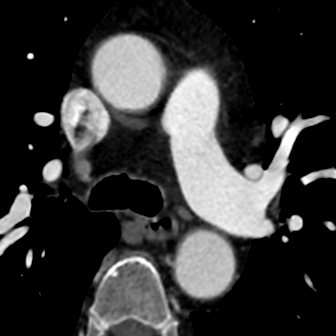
Transverse CT angiogram image through the chest.
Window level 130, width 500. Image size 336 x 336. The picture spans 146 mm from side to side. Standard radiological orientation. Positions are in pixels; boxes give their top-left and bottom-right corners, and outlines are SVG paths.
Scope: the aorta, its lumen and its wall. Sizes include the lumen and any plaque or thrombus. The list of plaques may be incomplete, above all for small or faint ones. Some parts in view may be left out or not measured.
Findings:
Ascending aorta outline M122 35H135L145 39L156 50L164 67V77L158 94L144 108H116L94 84L93 61L97 50L105 42Z: no aneurysm, dissection or stenosis, diameter about 32 mm.
Descending thoracic aorta outline M197 231L212 232L221 237L230 247L234 259V271L230 281L213 296H193L176 277L179 249L182 243Z: not aneurysmal, dissected or narrowed, measuring 29 by 26 mm. Contrast-filled lumen: near 240 HU.
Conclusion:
No aneurysm, dissection or stenosis here.